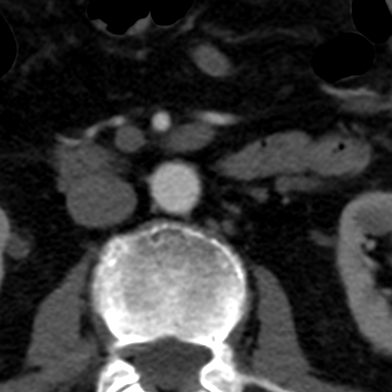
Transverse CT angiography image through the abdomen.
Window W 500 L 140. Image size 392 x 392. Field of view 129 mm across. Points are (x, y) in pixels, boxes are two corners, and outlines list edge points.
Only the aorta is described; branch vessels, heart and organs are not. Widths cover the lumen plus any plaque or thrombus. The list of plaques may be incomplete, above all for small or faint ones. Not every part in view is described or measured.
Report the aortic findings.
Abdominal aorta outline (166, 166) (182, 166) (197, 181) (195, 199) (186, 210) (168, 210) (155, 197) (153, 178): not aneurysmal, dissected or narrowed, diameter about 15 mm.